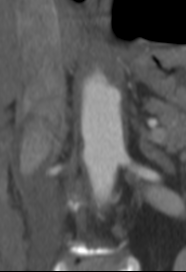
Coronal CT angiography reformat of the abdominal aorta.
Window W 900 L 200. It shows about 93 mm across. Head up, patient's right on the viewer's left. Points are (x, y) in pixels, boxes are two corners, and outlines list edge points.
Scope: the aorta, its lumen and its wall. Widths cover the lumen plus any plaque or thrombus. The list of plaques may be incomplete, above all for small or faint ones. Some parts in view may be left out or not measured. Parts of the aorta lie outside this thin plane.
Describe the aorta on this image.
Aorta from the diaphragm to the abdominal part (77, 74)-(124, 201): not aneurysmal, dissected or narrowed, greatest width here about 21 mm. Non-calcified plaque or thrombus: (86, 176), near 80 HU.